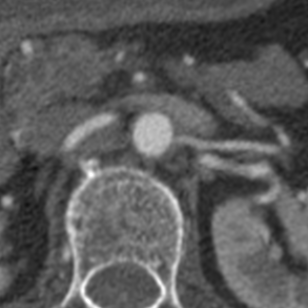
CT angiogram of the abdomen, axial slice.
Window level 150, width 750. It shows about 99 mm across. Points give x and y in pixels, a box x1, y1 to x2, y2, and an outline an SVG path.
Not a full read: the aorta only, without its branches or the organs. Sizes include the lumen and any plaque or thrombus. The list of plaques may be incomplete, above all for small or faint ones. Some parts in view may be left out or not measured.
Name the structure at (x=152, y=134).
Contrast-filled lumen of the abdominal aorta.
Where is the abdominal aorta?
x1=134 y1=114 x2=171 y2=152.
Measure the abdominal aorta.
Measuring 13 by 12 mm.
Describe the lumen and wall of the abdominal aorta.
Contrast-filled lumen: about 320 HU.
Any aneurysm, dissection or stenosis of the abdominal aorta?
No aneurysm, dissection or stenosis.